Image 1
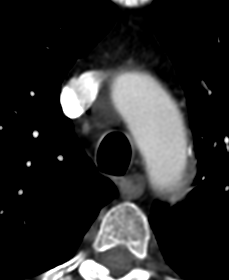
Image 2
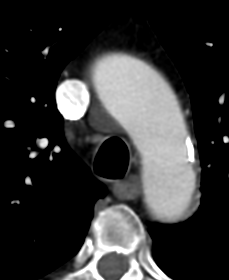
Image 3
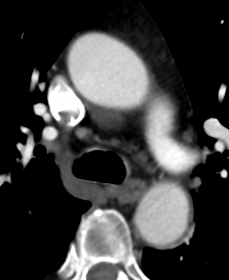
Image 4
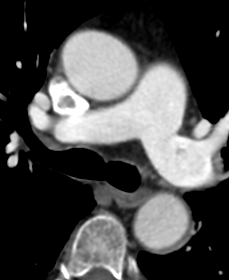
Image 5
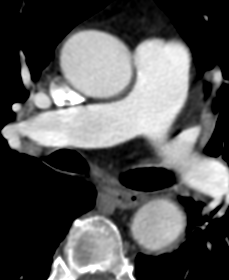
Axial CT angiography series of the aorta from top to bottom.
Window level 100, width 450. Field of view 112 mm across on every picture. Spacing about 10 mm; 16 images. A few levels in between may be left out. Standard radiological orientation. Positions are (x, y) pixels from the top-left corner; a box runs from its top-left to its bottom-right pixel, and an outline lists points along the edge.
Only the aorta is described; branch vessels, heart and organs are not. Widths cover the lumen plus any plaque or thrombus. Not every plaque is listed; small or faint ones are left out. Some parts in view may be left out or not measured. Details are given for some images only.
Image 1. Aortic arch outline (125, 73) (147, 75) (151, 78) (175, 105) (182, 121) (184, 139) (193, 160) (193, 170) (186, 188) (176, 197) (162, 197) (154, 190) (144, 155) (128, 123) (115, 106) (113, 84) (119, 75): no aneurysm, dissection or stenosis, cut lengthwise, about 24 mm wide. Non-calcified wall material: (174, 191).
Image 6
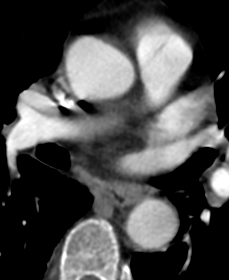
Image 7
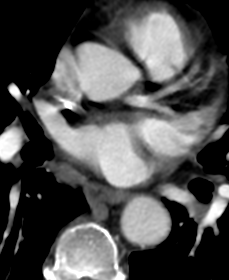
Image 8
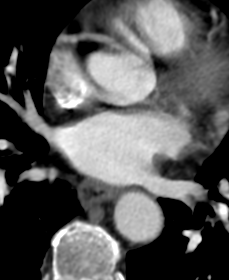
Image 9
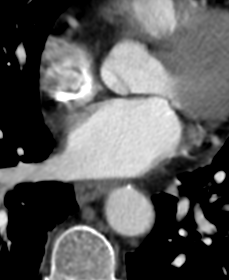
Image 9. Descending aorta outline (118, 188) (136, 191) (149, 204) (151, 219) (143, 231) (125, 234) (111, 225) (107, 217) (107, 203) (110, 195): single lumen, without aneurysm or stenosis, about 23 mm across.
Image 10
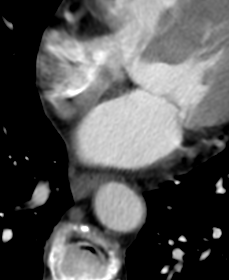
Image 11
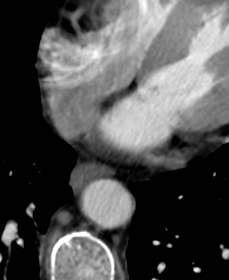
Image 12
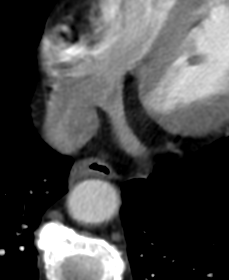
Image 12. Descending aorta outline (84, 181) (100, 181) (106, 183) (114, 191) (116, 207) (109, 216) (99, 221) (85, 221) (79, 219) (70, 210) (70, 196): no aneurysm, dissection or stenosis, short axis about 20 mm (oblique cut).
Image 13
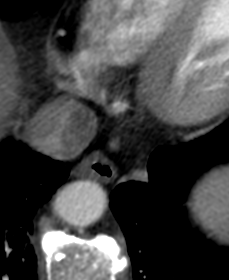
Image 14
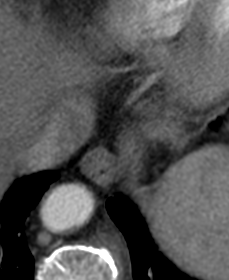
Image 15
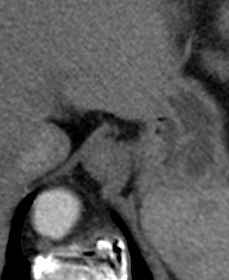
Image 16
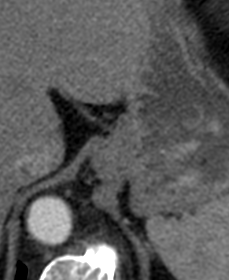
Image 14. Aorta outline (60, 187) (83, 188) (91, 199) (91, 210) (80, 223) (54, 230) (43, 219) (43, 208) (49, 197): no aneurysm, dissection or stenosis, about 20 mm wide, cut at a slant.
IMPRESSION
No aneurysm, dissection or stenosis on these images. Atherosclerosis, with calcified and non-calcified wall material.